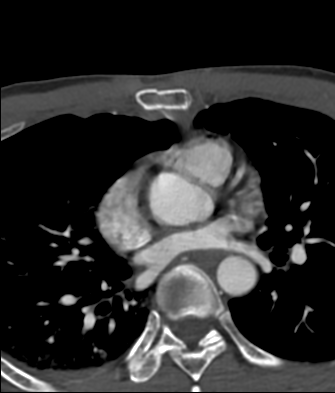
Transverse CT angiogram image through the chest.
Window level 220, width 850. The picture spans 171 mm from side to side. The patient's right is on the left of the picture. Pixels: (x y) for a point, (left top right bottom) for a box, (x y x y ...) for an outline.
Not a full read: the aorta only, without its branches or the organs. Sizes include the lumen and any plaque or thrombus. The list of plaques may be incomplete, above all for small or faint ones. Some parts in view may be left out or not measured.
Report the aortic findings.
[{"segment": "descending thoracic aorta", "location": "(217 257 254 294)", "finding": "normal", "size": "diameter about 20 mm"}]